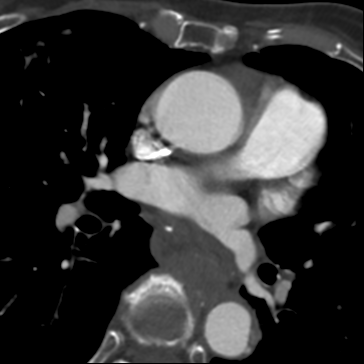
Transverse CT angiogram image through the chest.
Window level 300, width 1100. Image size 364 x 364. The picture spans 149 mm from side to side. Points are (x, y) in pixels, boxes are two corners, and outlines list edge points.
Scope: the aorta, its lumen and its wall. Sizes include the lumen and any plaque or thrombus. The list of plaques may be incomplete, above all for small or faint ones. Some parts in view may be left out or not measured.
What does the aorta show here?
[{"segment": "ascending aorta", "location": "(154, 72)-(242, 153)", "finding": "slightly wide (borderline), with no dissection or stenosis", "size": "36 x 33 mm"},
{"segment": "descending aorta", "location": "(202, 295)-(260, 356)", "finding": "not aneurysmal, dissected or narrowed", "size": "diameter about 25 mm", "lumen": "outline (223, 303) (235, 303) (250, 318) (246, 347) (236, 355) (217, 352) (207, 340) (208, 331) (205, 328) (208, 315) (213, 308), about 500 HU", "non-calcified plaque or thrombus": "outline (213, 295) (231, 295) (250, 302) (258, 313) (260, 331) (249, 332) (249, 313) (235, 302) (218, 304) (205, 315) (203, 307), along the anterior wall"}]